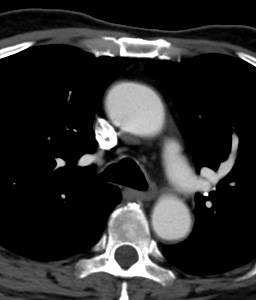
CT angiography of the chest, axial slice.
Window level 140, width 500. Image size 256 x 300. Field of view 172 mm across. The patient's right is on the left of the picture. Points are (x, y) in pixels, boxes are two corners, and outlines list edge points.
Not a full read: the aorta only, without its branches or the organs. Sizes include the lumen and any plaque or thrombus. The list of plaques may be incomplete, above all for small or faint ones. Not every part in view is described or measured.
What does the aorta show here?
Ascending aorta (107, 83)-(163, 134): no aneurysm, dissection or stenosis, short axis about 32 mm (oblique cut).
Descending aorta (152, 197)-(189, 238): no aneurysm, dissection or stenosis, diameter about 27 mm. Lumen: near 260 HU.